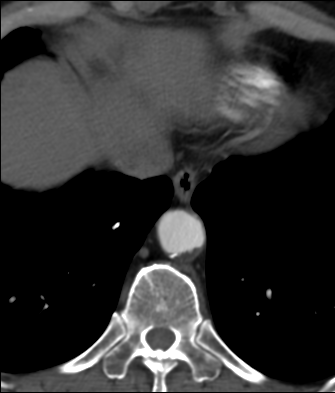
CT angiogram of the aorta, axial slice.
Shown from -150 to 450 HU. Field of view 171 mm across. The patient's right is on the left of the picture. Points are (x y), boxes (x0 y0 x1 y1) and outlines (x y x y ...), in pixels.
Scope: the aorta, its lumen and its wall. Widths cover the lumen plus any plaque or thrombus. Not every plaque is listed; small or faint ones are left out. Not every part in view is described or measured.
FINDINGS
Aorta outline (173 211 184 211 193 216 202 228 202 244 192 257 184 261 178 261 166 251 159 235 162 217 167 212): no aneurysm, dissection or stenosis, measuring 26 by 22 mm. Lumen: near 280 HU. Non-calcified wall material: outline (196 248 198 251 192 257 186 258 184 261 176 259 177 255 189 254), along the posterior wall.
Conclusion:
No aneurysm, dissection or stenosis here. Non-calcified plaque or thrombus.